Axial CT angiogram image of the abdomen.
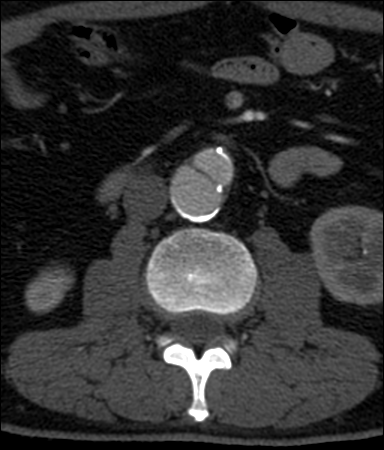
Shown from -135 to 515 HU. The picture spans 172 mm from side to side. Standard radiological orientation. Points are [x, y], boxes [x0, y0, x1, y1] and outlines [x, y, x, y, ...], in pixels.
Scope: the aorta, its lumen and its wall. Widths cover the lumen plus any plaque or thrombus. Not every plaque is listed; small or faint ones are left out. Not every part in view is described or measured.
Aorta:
Abdominal aorta outline [207, 146, 227, 149, 236, 162, 236, 174, 224, 209, 207, 221, 189, 221, 182, 218, 170, 205, 168, 182, 180, 165, 189, 161, 199, 149]: dissection, with two lumens, 37 x 27 mm. True lumen: [206, 160], on the left anterior side, near 200 HU. False lumen: [196, 190], on the right posterior side, about 190 HU. Non-calcified plaque or thrombus: outline [225, 187, 228, 187, 230, 192, 227, 204, 222, 206], on the left posterior side. Calcified plaque: [205, 218], along the posterior wall; [219, 150], along the left anterior wall; [219, 189], along the left wall.
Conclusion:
Dissection of the abdominal aorta. Calcified plaque.